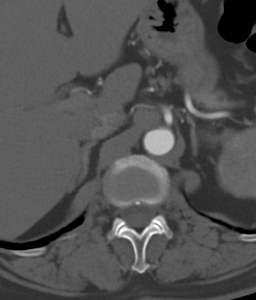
Transverse CT angiogram image through the aorta.
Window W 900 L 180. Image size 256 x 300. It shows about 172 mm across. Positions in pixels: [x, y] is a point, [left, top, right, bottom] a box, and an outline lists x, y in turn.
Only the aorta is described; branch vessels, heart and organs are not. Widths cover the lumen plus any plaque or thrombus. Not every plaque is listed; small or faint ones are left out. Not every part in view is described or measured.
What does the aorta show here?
Aorta: outline [157, 129, 167, 129, 173, 136, 172, 147, 163, 154, 151, 153, 144, 144, 145, 135, 149, 131]
- finding: not aneurysmal, dissected or narrowed
- size: measuring 21 by 17 mm
- contrast-filled lumen: about 390 HU